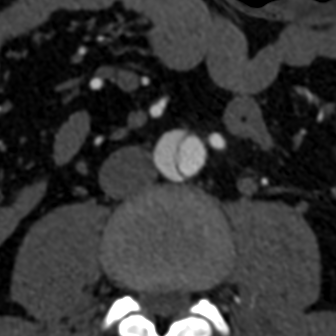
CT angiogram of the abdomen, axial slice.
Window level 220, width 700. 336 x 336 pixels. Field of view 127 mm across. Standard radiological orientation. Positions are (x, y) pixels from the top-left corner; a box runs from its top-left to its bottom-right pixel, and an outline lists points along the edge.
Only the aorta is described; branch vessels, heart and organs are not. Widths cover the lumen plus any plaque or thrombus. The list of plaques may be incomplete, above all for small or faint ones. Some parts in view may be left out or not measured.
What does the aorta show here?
Abdominal aorta (155, 132)-(204, 179): dissected, with a true and a false lumen, about 18 mm across. True lumen: (191, 156), on the left side, near 310 HU. False lumen: outline (171, 132) (182, 133) (181, 141) (176, 146) (177, 162) (174, 164) (179, 179) (168, 177) (155, 162) (157, 145), along the right wall, about 270 HU.